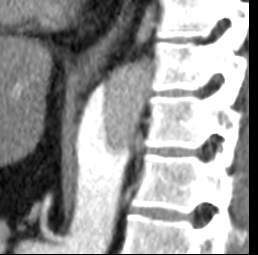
CT angiography of the abdomen, sagittal view.
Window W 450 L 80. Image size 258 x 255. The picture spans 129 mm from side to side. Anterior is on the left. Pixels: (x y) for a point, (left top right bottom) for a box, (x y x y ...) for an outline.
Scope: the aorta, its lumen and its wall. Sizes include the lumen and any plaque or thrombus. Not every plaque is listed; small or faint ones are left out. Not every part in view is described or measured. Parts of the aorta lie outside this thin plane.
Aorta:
Aorta outline (132 66 153 68 156 73 133 129 105 251 48 253 49 248 62 247 66 243 62 238 69 237 74 228 80 167 77 133 85 105 105 80): dissection, up to about 27 mm wide on this picture. True lumen: outline (133 66 148 71 149 87 141 92 142 106 135 104 137 119 127 113 126 141 113 142 117 131 110 135 104 125 110 117 102 113 103 97 111 88 123 89 110 81 123 68 133 72). False lumen: outline (102 83 106 144 115 151 127 143 130 153 110 223 104 222 102 233 108 234 103 238 104 250 51 253 79 229 73 226 79 189 78 126 90 96), about 300 HU.
IMPRESSION
Dissection of the aorta.